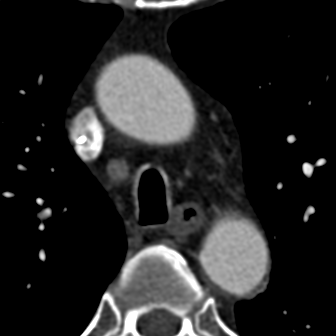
Transverse CT angiography image through the chest.
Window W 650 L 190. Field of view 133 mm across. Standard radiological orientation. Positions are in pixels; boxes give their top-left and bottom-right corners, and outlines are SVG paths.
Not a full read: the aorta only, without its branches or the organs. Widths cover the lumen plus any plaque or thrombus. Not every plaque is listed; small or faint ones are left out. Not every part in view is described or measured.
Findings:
Ascending aorta x1=98 y1=55 x2=193 y2=142: single lumen, without aneurysm or stenosis, short axis about 30 mm (oblique cut).
Descending aorta x1=201 y1=220 x2=266 y2=293: not aneurysmal, dissected or narrowed, short axis about 26 mm (oblique cut). Lumen: about 280 HU.
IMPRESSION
No aneurysm, dissection or stenosis here.